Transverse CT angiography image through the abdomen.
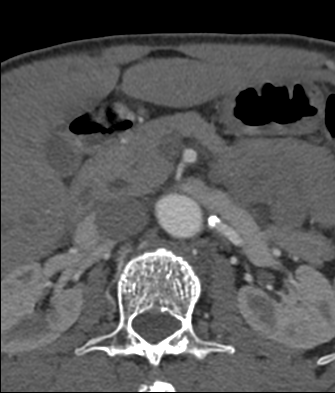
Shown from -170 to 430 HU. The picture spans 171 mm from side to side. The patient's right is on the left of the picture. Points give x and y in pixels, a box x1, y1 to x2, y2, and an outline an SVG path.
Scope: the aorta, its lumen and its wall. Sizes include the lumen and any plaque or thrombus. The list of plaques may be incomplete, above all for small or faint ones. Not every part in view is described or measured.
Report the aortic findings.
[{"segment": "abdominal aorta", "location": "outline M169 195L189 198L198 207L199 226L191 235H173L161 224L157 215V203Z", "finding": "no aneurysm, dissection or stenosis", "size": "about 20 mm wide, cut at a slant", "contrast-filled lumen": "near 230 HU"}]